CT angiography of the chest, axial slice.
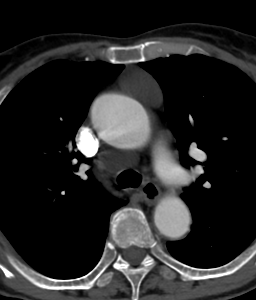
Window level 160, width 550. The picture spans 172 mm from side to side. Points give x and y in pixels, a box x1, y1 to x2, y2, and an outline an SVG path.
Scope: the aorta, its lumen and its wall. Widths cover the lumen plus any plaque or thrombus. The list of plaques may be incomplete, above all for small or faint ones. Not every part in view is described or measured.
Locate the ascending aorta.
x1=92 y1=95 x2=148 y2=147.
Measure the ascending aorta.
About 33 mm wide, cut at a slant.
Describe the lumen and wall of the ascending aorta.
Patent lumen: near 260 HU.
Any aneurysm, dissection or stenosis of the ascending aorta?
No aneurysm, dissection or stenosis.
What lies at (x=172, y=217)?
Patent lumen of the descending aorta.
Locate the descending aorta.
x1=154 y1=197 x2=191 y2=239.
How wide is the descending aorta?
Short axis about 25 mm (oblique cut).
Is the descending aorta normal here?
Single lumen, without aneurysm or stenosis.
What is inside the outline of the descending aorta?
Patent lumen: about 250 HU.